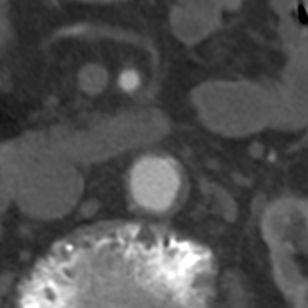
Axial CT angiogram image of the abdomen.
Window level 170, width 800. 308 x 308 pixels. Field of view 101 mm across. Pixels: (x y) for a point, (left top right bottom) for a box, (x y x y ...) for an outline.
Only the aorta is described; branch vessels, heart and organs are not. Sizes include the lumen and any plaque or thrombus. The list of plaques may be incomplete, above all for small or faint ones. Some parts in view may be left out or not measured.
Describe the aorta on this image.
Abdominal aorta (132 157 182 207): not aneurysmal, dissected or narrowed, measuring 18 by 17 mm.